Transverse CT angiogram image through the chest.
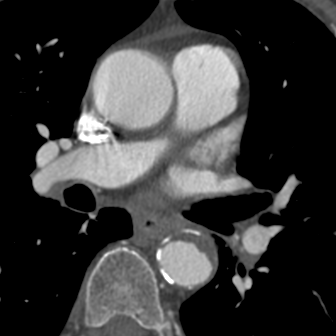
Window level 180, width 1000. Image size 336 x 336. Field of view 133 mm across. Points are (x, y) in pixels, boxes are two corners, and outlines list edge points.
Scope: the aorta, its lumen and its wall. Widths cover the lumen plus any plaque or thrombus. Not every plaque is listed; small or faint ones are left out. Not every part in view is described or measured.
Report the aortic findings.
Ascending aorta outline (119, 52) (147, 54) (167, 74) (172, 88) (167, 110) (158, 121) (148, 126) (131, 127) (118, 121) (106, 121) (95, 107) (95, 75) (107, 57): single lumen, without aneurysm or stenosis, measuring 32 by 30 mm. Lumen: near 400 HU.
Descending thoracic aorta outline (182, 229) (203, 232) (215, 246) (215, 266) (195, 285) (171, 284) (160, 272) (156, 259) (160, 242) (168, 234): non-enhancing thickening of the wall, diameter about 23 mm. Lumen: (184, 264), 60% of the cross-section, near 380 HU. Wall thickening: outline (174, 232) (206, 234) (215, 246) (215, 266) (211, 267) (206, 255) (193, 243) (170, 241), along the left anterior wall. Calcified plaque: (158, 255), along the right wall; (166, 240), on the right anterior side; (167, 278), on the right posterior side.